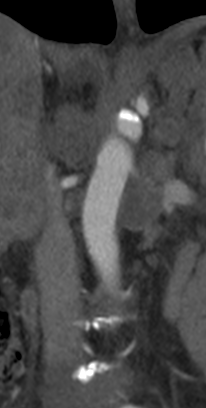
CT angiogram of the abdomen, coronal view.
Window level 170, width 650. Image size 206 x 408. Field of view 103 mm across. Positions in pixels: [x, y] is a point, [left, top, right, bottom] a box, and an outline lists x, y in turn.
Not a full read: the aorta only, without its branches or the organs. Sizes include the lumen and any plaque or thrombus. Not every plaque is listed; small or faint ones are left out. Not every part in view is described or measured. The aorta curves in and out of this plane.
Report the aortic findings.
Abdominal aorta outline [110, 140, 119, 140, 123, 145, 130, 158, 130, 168, 124, 176, 112, 221, 115, 269, 110, 273, 110, 277, 104, 277, 96, 258, 89, 251, 90, 245, 85, 236, 84, 208, 92, 178, 99, 165, 99, 155]: single lumen, without aneurysm or stenosis, up to about 16 mm wide on this picture.